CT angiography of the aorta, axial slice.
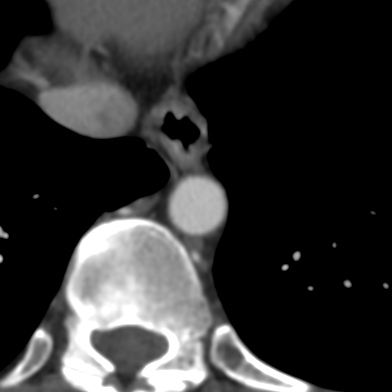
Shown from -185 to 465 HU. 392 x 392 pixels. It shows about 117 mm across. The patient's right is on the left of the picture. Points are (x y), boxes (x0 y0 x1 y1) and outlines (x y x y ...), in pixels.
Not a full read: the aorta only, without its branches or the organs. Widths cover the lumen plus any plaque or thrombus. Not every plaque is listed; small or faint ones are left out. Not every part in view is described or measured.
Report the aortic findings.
Aorta (171 178 222 233): normal, 17 x 16 mm.